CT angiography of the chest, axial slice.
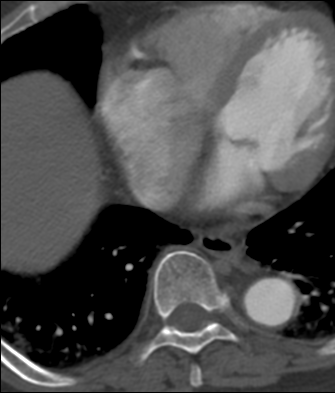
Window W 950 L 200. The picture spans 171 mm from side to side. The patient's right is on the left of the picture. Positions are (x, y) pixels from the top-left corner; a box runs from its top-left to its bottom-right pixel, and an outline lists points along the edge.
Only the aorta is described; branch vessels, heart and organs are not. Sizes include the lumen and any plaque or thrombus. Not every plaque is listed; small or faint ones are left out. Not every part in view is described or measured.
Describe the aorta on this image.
Descending aorta (242, 278)-(300, 326): no aneurysm, dissection or stenosis, about 28 mm across.